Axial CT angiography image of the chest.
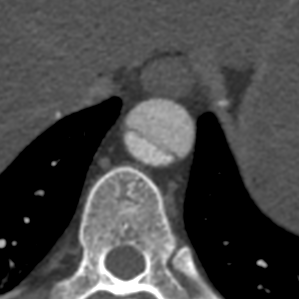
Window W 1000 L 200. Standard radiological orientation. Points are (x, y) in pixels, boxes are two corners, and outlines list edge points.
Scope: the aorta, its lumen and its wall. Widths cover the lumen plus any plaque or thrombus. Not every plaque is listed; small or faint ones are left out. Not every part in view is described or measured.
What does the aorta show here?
Descending aorta (125, 99)-(193, 165): dissection. True lumen: outline (127, 131) (155, 140) (174, 157) (166, 165) (151, 165) (139, 160) (125, 144), along the right posterior wall, about 400 HU. False lumen: (165, 123), on the left anterior side, near 320 HU.